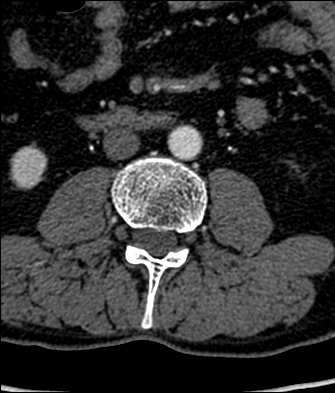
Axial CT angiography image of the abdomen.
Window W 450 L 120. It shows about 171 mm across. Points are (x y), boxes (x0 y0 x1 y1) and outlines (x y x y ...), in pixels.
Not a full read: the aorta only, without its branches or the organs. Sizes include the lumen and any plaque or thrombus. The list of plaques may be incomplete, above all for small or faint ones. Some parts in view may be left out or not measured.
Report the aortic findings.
[{"segment": "abdominal aorta", "location": "(169 127 201 159)", "finding": "single lumen, without aneurysm or stenosis", "size": "diameter about 17 mm", "patent lumen": "near 220 HU"}]